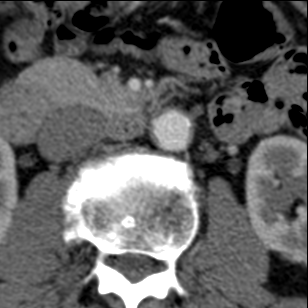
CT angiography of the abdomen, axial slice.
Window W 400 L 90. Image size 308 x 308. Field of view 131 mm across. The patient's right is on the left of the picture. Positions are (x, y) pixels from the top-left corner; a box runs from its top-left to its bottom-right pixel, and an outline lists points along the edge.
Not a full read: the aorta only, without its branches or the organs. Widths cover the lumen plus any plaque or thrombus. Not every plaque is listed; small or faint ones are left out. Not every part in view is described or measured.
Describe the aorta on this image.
Abdominal aorta outline (169, 111) (179, 112) (189, 121) (189, 136) (181, 149) (164, 149) (153, 131) (153, 122): no aneurysm, dissection or stenosis, about 16 mm across. Lumen: about 180 HU.